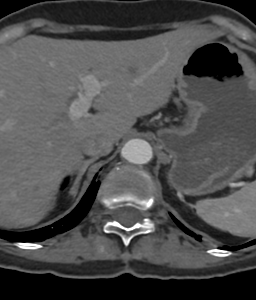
Transverse CT angiogram image through the aorta.
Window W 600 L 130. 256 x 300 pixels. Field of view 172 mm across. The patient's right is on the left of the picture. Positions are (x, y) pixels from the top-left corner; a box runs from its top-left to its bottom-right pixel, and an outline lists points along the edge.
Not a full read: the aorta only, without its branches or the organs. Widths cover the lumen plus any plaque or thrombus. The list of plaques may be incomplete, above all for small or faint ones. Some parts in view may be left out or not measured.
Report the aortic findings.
Aorta: (122, 139)-(151, 163)
- finding: no aneurysm, dissection or stenosis
- size: 20 x 17 mm
- patent lumen: near 240 HU